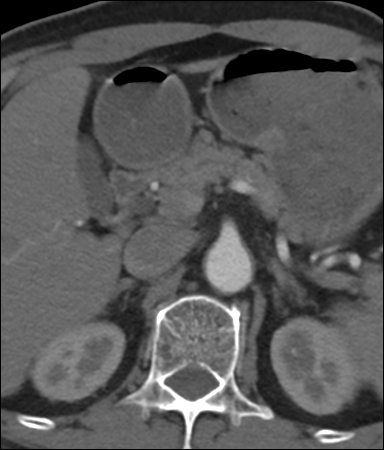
Transverse CT angiogram image through the abdomen.
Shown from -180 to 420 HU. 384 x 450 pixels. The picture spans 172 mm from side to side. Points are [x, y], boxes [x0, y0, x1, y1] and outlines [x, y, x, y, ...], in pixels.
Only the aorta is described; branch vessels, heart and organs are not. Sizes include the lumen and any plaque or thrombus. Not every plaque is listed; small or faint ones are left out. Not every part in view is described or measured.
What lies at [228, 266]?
Lumen of the abdominal aorta.
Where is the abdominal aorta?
[206, 237, 251, 291].
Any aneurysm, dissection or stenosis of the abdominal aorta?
No aneurysm, dissection or stenosis.
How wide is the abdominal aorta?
24 x 20 mm.
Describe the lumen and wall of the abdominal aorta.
Lumen: near 230 HU.